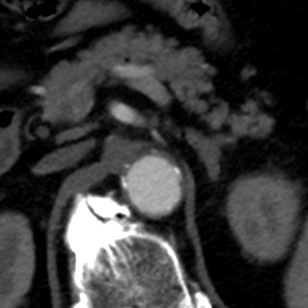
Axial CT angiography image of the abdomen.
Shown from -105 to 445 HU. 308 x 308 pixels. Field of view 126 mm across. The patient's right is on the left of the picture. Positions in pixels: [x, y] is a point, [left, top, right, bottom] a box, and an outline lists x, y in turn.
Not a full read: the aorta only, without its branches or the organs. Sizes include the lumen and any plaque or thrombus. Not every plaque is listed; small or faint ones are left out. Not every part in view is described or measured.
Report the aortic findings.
Abdominal aorta [122, 153, 184, 216]: mildly dilated, 26 x 26 mm. Contrast-filled lumen: outline [147, 156, 158, 158, 171, 166, 177, 179, 178, 199, 156, 213, 141, 209, 133, 203, 130, 191, 123, 184, 129, 180, 127, 177, 131, 168], about 260 HU. Non-calcified plaque or thrombus: [126, 193], on the right posterior side; [169, 161], on the anterior side; [181, 184], on the left side.